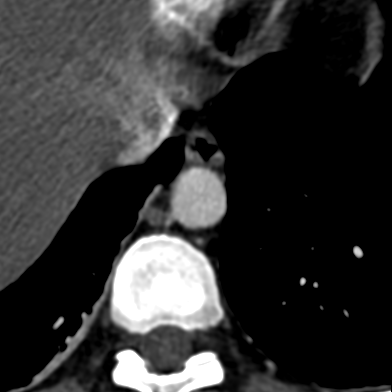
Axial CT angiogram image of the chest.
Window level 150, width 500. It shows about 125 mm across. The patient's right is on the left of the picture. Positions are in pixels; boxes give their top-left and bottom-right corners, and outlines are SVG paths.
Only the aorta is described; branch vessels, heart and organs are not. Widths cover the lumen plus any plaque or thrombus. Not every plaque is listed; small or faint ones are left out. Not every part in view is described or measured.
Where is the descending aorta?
x1=172 y1=167 x2=225 y2=227.
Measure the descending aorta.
20 x 17 mm.
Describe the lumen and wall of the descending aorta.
Patent lumen: near 230 HU.
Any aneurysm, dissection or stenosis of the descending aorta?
Unremarkable.